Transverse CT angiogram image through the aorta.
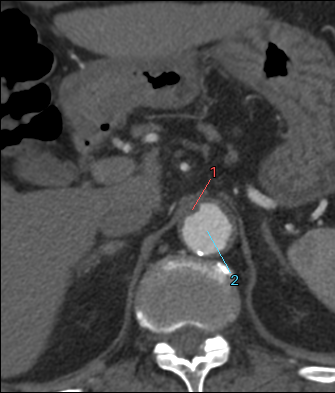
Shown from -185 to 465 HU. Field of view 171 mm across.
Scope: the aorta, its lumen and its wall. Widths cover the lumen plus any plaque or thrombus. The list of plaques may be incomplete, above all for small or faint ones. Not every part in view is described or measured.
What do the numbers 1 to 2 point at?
1. Non-calcified wall material in the aorta.
2. Patent lumen of the aorta.
Mild dilatation of the aorta. Calcified and non-calcified wall material.